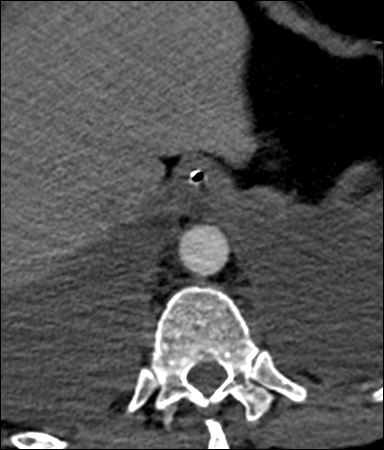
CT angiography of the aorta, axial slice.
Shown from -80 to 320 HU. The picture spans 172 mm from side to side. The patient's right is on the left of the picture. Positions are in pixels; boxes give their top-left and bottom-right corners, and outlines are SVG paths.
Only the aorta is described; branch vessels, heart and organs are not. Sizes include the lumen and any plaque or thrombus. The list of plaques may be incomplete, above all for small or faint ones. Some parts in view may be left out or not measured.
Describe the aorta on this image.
Aorta x1=180 y1=225 x2=228 y2=275: single lumen, without aneurysm or stenosis, about 22 mm across.